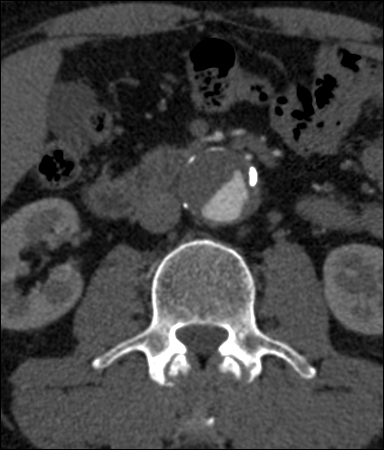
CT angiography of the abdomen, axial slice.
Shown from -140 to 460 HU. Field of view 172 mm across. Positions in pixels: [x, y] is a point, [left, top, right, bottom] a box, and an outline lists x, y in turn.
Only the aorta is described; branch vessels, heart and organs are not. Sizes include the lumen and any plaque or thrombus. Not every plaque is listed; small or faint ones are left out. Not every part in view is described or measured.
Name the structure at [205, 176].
Non-calcified plaque or thrombus in the abdominal aorta.
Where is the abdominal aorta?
[182, 147, 261, 224].
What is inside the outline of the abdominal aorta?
Patent lumen: outline [234, 171, 240, 172, 248, 195, 239, 216, 230, 221, 206, 218, 201, 209, 216, 191, 233, 177], on the left posterior side. Non-calcified plaque or thrombus: outline [227, 150, 238, 152, 246, 160, 248, 179, 245, 179, 239, 170, 234, 170, 231, 178, 224, 182, 203, 204, 200, 212, 197, 212, 183, 200, 183, 173, 191, 166, 196, 155, 202, 152, 225, 153], along the right anterior wall; outline [257, 185, 261, 185, 258, 205, 246, 218, 236, 222, 243, 204, 248, 201, 249, 190, 255, 191], on the left posterior side. Calcified plaque: [253, 175], on the left side.
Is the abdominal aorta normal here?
Aneurysm.
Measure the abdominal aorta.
37 x 34 mm.